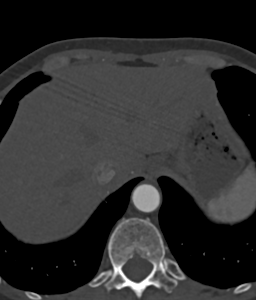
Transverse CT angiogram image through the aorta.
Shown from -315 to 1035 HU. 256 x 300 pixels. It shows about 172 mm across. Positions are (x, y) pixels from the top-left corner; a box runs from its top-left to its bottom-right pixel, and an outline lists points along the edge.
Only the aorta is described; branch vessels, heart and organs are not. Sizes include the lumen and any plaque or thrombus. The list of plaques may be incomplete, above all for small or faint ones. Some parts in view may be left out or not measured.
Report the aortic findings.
Aorta: outline (142, 185) (153, 187) (158, 194) (158, 203) (151, 210) (142, 210) (134, 203) (134, 192)
- finding: not aneurysmal, dissected or narrowed
- size: 18 x 17 mm